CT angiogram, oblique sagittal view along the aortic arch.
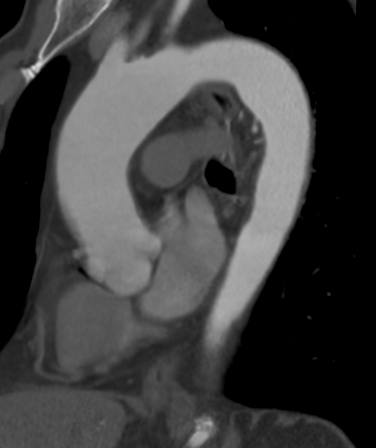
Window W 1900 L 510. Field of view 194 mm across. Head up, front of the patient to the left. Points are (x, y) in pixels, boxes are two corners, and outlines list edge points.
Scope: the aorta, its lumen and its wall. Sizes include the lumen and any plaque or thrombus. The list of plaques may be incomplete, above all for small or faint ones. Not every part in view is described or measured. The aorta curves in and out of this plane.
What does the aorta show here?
[{"segment": "aorta from the ascending part to the descending thoracic part", "location": "(57, 39)-(309, 346)", "finding": "wider than usual in the ascending part", "size": "up to about 40 mm wide on this picture"}]